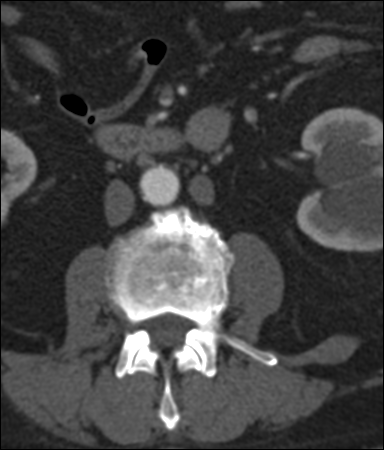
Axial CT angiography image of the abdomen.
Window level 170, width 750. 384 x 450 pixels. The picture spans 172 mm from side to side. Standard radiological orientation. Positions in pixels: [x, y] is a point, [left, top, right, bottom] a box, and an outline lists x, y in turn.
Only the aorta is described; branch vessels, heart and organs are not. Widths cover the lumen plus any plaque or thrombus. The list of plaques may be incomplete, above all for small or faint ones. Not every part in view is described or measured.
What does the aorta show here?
Abdominal aorta outline [157, 167, 167, 168, 177, 178, 177, 193, 167, 204, 153, 204, 145, 201, 141, 195, 143, 175, 150, 168]: not aneurysmal, dissected or narrowed, measuring 18 by 16 mm.